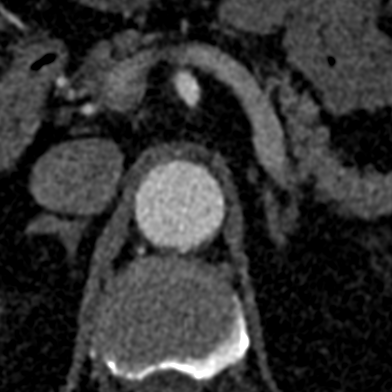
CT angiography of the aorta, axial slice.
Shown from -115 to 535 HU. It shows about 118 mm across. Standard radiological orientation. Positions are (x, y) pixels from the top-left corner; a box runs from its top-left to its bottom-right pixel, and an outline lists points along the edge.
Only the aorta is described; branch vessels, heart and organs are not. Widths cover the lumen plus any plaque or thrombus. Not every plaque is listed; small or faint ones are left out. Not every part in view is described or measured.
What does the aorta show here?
Aorta (136, 163)-(221, 247): wider than usual, about 26 mm across.